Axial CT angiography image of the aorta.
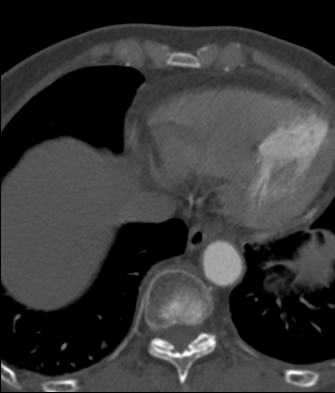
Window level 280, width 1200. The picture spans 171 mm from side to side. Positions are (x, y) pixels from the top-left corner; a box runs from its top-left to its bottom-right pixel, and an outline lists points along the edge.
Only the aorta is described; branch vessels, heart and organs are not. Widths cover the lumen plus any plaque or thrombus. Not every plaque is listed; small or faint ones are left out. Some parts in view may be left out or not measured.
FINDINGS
Aorta (203, 241)-(241, 285): single lumen, without aneurysm or stenosis, measuring 24 by 20 mm. Lumen: about 440 HU.
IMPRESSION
No aneurysm, dissection or stenosis here.